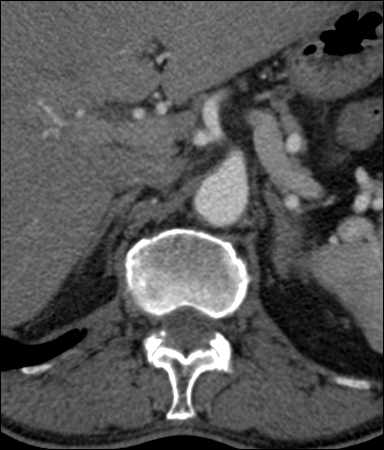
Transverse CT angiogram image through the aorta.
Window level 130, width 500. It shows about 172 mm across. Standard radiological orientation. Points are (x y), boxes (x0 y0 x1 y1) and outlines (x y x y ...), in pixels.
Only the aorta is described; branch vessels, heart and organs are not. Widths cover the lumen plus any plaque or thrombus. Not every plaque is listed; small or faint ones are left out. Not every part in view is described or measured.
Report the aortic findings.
[{"segment": "aorta", "location": "(195 176 246 224)", "finding": "not aneurysmal, dissected or narrowed", "size": "23 x 22 mm"}]